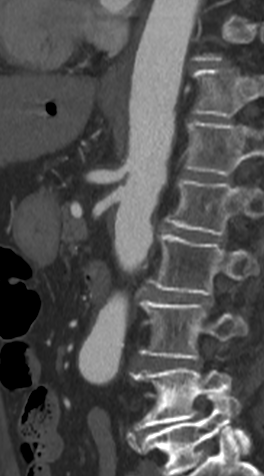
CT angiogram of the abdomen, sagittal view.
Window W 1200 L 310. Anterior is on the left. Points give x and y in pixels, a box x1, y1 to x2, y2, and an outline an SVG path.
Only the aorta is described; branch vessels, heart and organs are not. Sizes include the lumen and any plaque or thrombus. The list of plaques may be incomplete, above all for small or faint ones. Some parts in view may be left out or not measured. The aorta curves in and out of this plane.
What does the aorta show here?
Aorta from the descending thoracic part to the abdominal part outline M153 0H201L202 11L171 109L174 146L153 216V253L127 279L128 273L121 272L112 250L109 233L118 207L112 196L122 183L115 180L119 178L115 174L124 165L130 141L132 59Z: not aneurysmal, dissected or narrowed. Non-calcified plaque or thrombus: (x=153, y=224).
Abdominal aorta outline M122 291L131 293L133 308L127 320L126 342L121 349L123 356L118 374L115 379L101 383L83 379L77 373L79 344L89 333L92 317L96 316V310L101 308L108 295Z: no aneurysm, dissection or stenosis. Patent lumen: (x=98, y=360), about 440 HU. Non-calcified plaque or thrombus: (x=127, y=299).